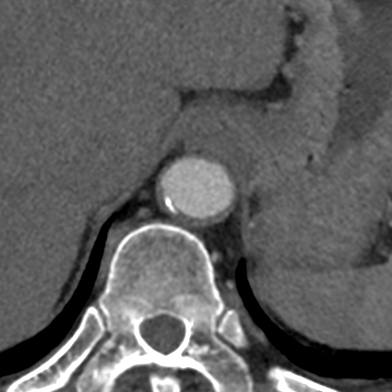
Axial CT angiography image of the aorta.
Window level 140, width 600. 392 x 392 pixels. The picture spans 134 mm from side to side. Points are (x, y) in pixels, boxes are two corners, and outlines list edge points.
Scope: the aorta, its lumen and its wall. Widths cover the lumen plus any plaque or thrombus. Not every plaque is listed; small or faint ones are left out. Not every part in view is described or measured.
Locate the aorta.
Outline (184, 160) (204, 160) (226, 174) (229, 202) (221, 210) (192, 216) (166, 202) (164, 176) (174, 164).
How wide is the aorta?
Measuring 24 by 20 mm.
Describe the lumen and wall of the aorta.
Contrast-filled lumen: near 230 HU.
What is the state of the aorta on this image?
Single lumen, without aneurysm or stenosis.